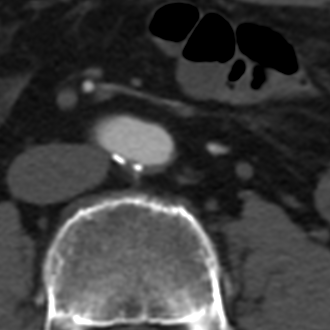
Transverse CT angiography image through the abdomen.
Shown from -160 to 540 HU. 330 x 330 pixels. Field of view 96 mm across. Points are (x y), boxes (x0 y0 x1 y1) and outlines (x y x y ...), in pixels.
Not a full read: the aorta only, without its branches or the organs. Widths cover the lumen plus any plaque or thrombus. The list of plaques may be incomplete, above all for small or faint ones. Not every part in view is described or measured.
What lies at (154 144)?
Patent lumen of the abdominal aorta.
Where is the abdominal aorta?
(154 144).
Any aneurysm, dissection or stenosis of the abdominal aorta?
No dissection or stenosis seen.